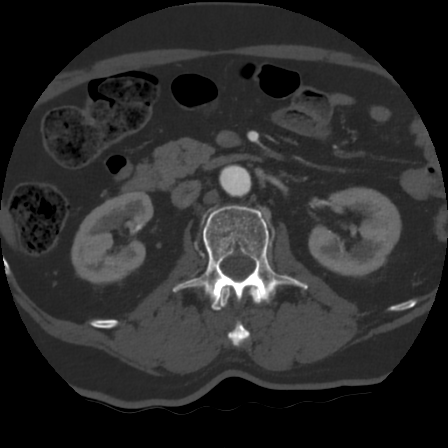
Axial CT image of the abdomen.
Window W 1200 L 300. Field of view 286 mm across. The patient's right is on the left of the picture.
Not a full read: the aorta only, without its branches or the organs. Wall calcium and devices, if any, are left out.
The image passes through the abdominal aorta.
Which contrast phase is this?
Contrast-enhanced, arterial phase. The aortic blood measures about 490 HU.
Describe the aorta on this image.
No aneurysm or dissection.